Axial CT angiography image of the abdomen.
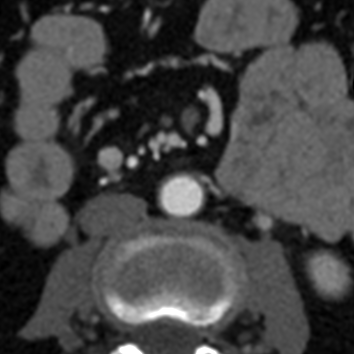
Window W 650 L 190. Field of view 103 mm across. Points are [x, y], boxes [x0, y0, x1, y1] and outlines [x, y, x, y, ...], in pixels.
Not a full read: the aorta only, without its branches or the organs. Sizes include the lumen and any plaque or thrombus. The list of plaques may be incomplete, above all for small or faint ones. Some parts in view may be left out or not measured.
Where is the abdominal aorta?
Outline [176, 176, 191, 176, 202, 187, 202, 202, 188, 216, 174, 216, 160, 202, 162, 187].
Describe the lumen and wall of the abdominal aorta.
Patent lumen: about 360 HU.
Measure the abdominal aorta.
About 12 mm across.
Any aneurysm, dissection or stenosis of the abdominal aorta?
Unremarkable.